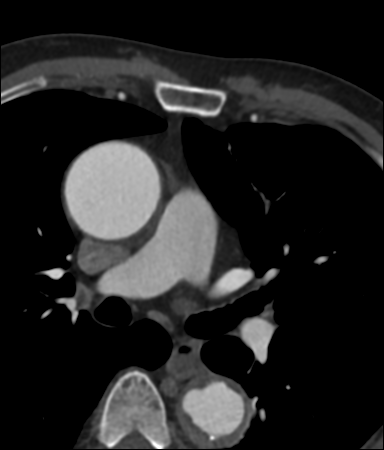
Transverse CT angiography image through the chest.
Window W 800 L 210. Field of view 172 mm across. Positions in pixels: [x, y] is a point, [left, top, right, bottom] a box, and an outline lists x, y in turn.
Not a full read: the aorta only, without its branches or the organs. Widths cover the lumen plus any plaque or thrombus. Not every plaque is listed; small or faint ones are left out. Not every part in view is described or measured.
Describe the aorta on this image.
Ascending aorta [66, 143, 159, 239]: mildly dilated, 44 x 42 mm.
Descending thoracic aorta [182, 377, 243, 446]: single lumen, without aneurysm or stenosis, partly outside the picture. Contrast-filled lumen: [217, 409]. Non-calcified plaque or thrombus: outline [182, 413, 187, 413, 205, 432, 203, 443, 196, 441, 186, 431], on the right posterior side; outline [199, 377, 213, 377, 213, 380, 203, 389, 187, 389, 187, 386], on the right anterior side; outline [229, 434, 233, 434, 233, 437, 227, 443, 221, 446, 208, 446, 210, 440, 218, 441, 222, 435], on the posterior side.